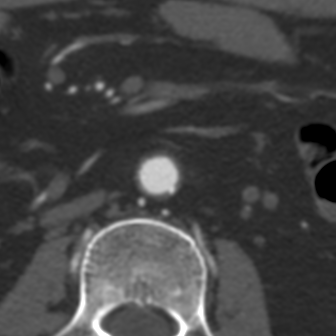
Transverse CT angiography image through the abdomen.
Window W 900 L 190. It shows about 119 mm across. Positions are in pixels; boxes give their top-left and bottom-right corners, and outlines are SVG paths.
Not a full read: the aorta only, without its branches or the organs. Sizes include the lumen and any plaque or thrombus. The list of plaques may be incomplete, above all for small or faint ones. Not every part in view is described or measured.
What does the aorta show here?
Abdominal aorta x1=139 y1=158 x2=178 y2=193: not aneurysmal, dissected or narrowed, 14 x 13 mm.